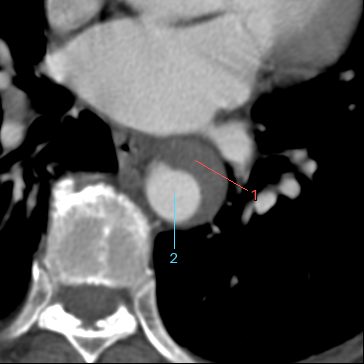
Axial CT angiogram image of the chest.
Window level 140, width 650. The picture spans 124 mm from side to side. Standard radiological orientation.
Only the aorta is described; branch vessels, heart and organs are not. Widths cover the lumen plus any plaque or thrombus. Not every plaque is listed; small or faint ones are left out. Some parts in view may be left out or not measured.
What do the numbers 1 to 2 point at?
1. Wall thickening in the descending thoracic aorta.
2. Lumen of the descending thoracic aorta.
Non-enhancing wall thickening of the descending thoracic aorta.